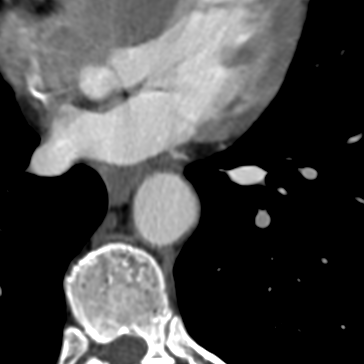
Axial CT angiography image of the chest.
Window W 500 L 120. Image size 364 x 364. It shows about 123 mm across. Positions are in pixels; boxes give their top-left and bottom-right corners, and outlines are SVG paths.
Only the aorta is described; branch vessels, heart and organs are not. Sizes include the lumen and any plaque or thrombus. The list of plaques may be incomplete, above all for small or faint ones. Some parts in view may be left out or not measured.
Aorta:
Descending aorta x1=136 y1=174 x2=192 y2=242: not aneurysmal, dissected or narrowed, measuring 23 by 19 mm. Contrast-filled lumen: about 230 HU.
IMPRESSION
No aneurysm, dissection or stenosis here.